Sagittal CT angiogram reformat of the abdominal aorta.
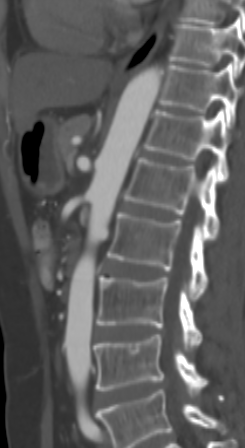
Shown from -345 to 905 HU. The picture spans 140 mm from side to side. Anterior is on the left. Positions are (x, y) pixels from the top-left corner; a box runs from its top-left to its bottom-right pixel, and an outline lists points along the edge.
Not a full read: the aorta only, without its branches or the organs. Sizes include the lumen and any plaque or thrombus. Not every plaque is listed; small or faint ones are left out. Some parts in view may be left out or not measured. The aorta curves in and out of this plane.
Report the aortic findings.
[{"segment": "aorta from the diaphragm to the abdominal part", "location": "outline (148, 68) (162, 70) (155, 99) (115, 199) (113, 210) (107, 223) (107, 237) (95, 244) (89, 244) (91, 203) (85, 200) (83, 195) (93, 180) (95, 172) (93, 164) (103, 148) (117, 105) (129, 81)", "finding": "normal", "size": "greatest width here about 18 mm"},
{"segment": "abdominal aorta", "location": "(64, 254)-(94, 390)", "finding": "normal", "size": "up to about 14 mm wide on this picture"}]